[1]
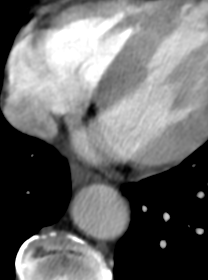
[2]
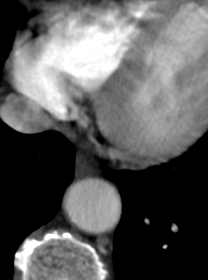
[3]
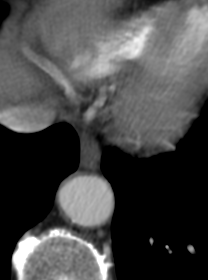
CT angiogram of the aorta, axial stack going downward.
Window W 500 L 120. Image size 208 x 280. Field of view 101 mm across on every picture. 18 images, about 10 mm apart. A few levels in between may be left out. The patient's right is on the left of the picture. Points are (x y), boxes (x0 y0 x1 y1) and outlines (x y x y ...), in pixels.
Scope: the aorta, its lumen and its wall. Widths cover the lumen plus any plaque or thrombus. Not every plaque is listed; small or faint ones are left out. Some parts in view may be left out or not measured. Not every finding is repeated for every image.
Image 1. Descending thoracic aorta (73 185 125 239): single lumen, without aneurysm or stenosis, measuring 28 by 24 mm.
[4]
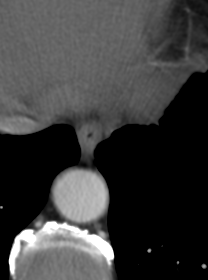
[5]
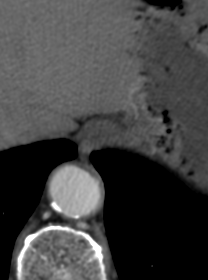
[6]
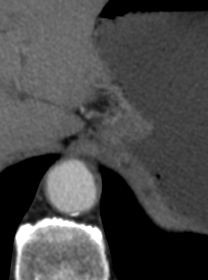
Image 4. Descending thoracic aorta (55 171 107 221): no aneurysm, dissection or stenosis, about 25 mm across.
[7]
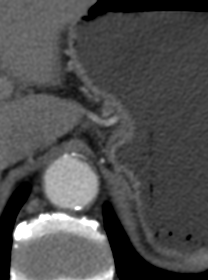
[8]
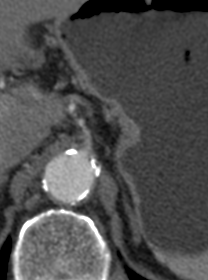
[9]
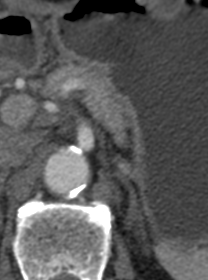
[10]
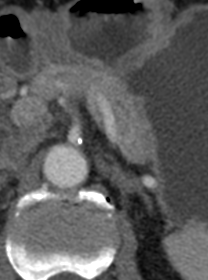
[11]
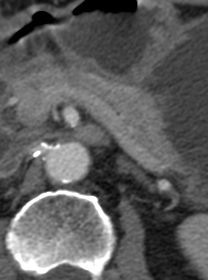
Image 11. Aorta (46 143 87 182): not aneurysmal, dissected or narrowed, measuring 21 by 20 mm. Wall calcification: (49 147), along the right anterior wall; (65 181), on the posterior side.
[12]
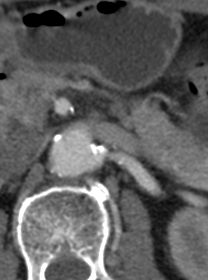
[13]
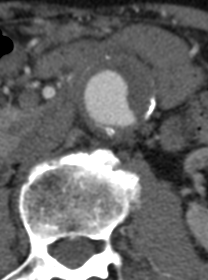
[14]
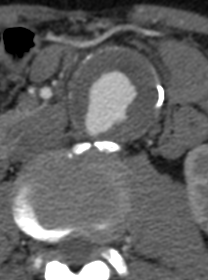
Image 14. Abdominal aorta (69 46 164 140): aneurysm, measuring 47 by 46 mm. Contrast-filled lumen: (110 94). Non-calcified plaque or thrombus: (141 76). Wall calcification: (161 92), on the left side.
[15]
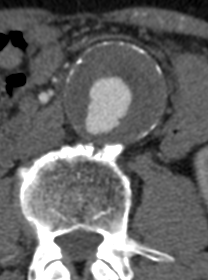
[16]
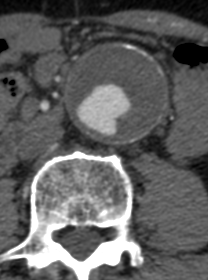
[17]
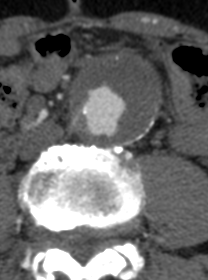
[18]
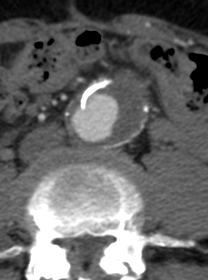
Image 15. Abdominal aorta (66 42 164 141): aneurysm, 49 x 48 mm. Contrast-filled lumen: (110 100), on the right posterior side. Non-calcified plaque or thrombus: (138 77).
Impression:
Aneurysm of the abdominal aorta, seen from images 13 to 18, widest on image 16 (short axis about 49 mm). Mild dilatation of the aorta, seen on image 8. Calcified plaque and non-calcified plaque or thrombus.